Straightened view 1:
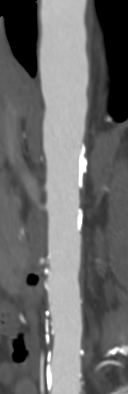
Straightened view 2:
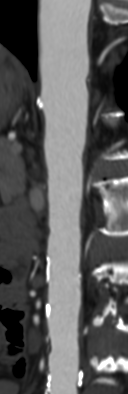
CT angiography: the aorta straightened along its center line, two perpendicular views.
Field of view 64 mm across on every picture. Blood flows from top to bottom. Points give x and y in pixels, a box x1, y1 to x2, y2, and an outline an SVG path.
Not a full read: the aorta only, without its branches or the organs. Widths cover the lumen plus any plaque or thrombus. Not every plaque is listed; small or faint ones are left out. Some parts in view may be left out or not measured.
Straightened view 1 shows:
Aorta from the descending thoracic part to the abdominal part outline M40 0H90L91 85L79 207L84 393H47L46 161L36 159L43 153L38 94L42 88Z: not aneurysmal, dissected or narrowed, up to about 25 mm wide on this picture. Non-calcified wall material: (x=87, y=18). Wall calcification: (x=46, y=271); (x=47, y=337); (x=49, y=376); (x=79, y=222); (x=81, y=352); (x=82, y=161).
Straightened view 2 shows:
Aorta from the descending thoracic part to the abdominal part outline M39 0L93 3L79 260L84 381L77 393H46L44 389L49 205L42 190L47 169L41 157L45 120L36 107Z: single lumen, without aneurysm or stenosis, up to about 26 mm wide on this picture. Wall calcification: (x=48, y=271); (x=48, y=384); (x=80, y=375).
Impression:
No aneurysm, dissection or stenosis here. Atherosclerosis, with calcified plaque and non-calcified plaque or thrombus.